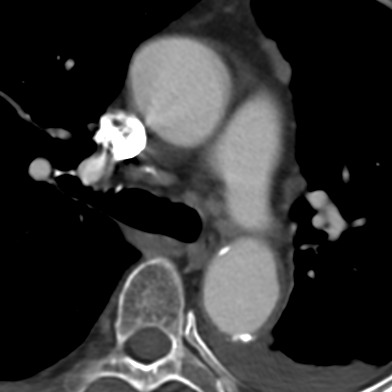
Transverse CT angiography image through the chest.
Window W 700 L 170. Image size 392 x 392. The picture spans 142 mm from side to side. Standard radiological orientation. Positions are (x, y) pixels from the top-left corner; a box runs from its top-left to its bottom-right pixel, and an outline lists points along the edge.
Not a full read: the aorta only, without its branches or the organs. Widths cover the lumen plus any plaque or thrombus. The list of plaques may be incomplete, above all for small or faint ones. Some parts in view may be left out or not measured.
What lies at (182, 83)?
Patent lumen of the ascending aorta.
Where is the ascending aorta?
Outline (167, 37) (194, 39) (204, 44) (220, 58) (229, 74) (229, 97) (222, 122) (195, 145) (176, 145) (162, 138) (134, 106) (130, 80) (134, 57) (149, 42).
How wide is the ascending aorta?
About 38 mm across.
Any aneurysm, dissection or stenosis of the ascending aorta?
Borderline calibre; not dissected or narrowed.
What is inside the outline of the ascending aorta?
Patent lumen: about 280 HU.
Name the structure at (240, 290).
Patent lumen of the descending aorta.
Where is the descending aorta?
Outline (239, 237) (266, 244) (294, 285) (294, 302) (284, 321) (273, 330) (251, 339) (232, 339) (211, 320) (202, 304) (204, 278) (210, 261) (221, 246).
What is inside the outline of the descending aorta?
Patent lumen: outline (239, 237) (263, 242) (273, 253) (279, 296) (272, 313) (262, 325) (230, 335) (223, 332) (204, 309) (202, 289) (210, 261) (227, 253) (232, 242). Non-calcified plaque or thrombus: outline (278, 264) (292, 280) (294, 302) (284, 321) (267, 331) (264, 324) (280, 296) (276, 272), along the left wall, about 0 HU. Wall calcification: (223, 251), along the right anterior wall; (246, 337), on the posterior side.
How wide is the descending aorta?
Diameter about 35 mm.
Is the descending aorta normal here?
Dilated; no dissection or stenosis.